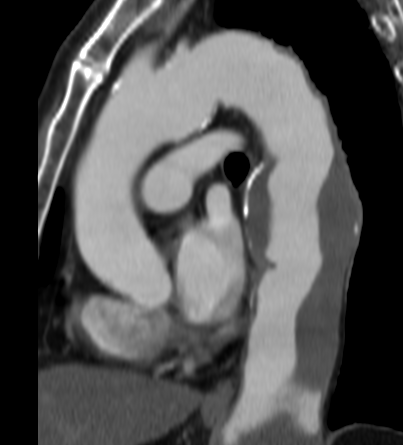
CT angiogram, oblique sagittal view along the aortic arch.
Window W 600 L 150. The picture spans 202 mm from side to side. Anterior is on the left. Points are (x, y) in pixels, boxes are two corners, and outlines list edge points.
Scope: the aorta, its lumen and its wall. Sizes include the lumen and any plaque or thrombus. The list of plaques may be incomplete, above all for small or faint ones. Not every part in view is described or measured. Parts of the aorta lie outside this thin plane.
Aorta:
Aorta from the ascending part to the arch outline (226, 32) (235, 32) (228, 104) (217, 101) (210, 120) (199, 131) (157, 144) (130, 180) (134, 214) (163, 260) (164, 271) (94, 271) (77, 240) (76, 180) (115, 83) (132, 59) (149, 48) (150, 66) (160, 69) (182, 42) (193, 49): wider than usual in the arch, greatest width here about 38 mm. Wall calcification: (116, 86).
Aorta from the arch to the diaphragm (219, 32)-(360, 444): aneurysmal, greatest width here about 54 mm. Lumen: outline (237, 32) (267, 42) (299, 65) (323, 108) (332, 156) (315, 199) (321, 261) (293, 318) (288, 392) (282, 406) (277, 397) (273, 413) (226, 444) (225, 428) (243, 395) (258, 289) (276, 266) (266, 252) (269, 178) (278, 158) (257, 117) (228, 102). Non-calcified plaque or thrombus: outline (261, 135) (268, 150) (277, 158) (268, 178) (271, 226) (265, 252) (275, 266) (268, 268) (262, 279) (259, 277) (263, 269) (249, 251) (255, 240) (247, 233) (250, 228) (249, 195) (253, 183) (265, 168) (262, 158) (269, 156) (263, 151) (265, 147) (258, 143); outline (278, 407) (297, 411) (297, 422) (307, 432) (316, 432) (320, 438) (320, 444) (233, 444) (237, 440) (238, 432) (255, 427) (257, 423) (259, 424) (273, 414); outline (327, 113) (360, 220) (353, 228) (356, 248) (349, 255) (349, 267) (341, 273) (339, 335) (328, 392) (321, 398) (319, 392) (295, 392) (290, 378) (296, 360) (294, 318) (322, 261) (316, 199) (333, 156). Wall calcification: (245, 210).
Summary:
Mild dilatation of the aortic arch. Aneurysm of the aortic arch and descending thoracic aorta. Calcified plaque and non-calcified plaque or thrombus.